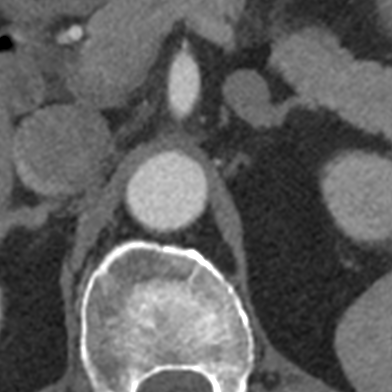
Transverse CT angiogram image through the aorta.
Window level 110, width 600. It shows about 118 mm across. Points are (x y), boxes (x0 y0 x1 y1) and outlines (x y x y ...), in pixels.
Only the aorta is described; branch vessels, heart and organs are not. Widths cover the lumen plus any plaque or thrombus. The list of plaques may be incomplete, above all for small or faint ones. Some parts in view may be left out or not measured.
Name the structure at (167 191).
Lumen of the aorta.
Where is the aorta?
(126 150 207 230).
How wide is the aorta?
25 x 23 mm.
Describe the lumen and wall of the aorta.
Lumen: near 250 HU.
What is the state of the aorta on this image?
No aneurysm, dissection or stenosis.